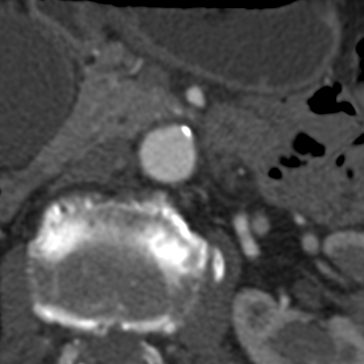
Transverse CT angiography image through the abdomen.
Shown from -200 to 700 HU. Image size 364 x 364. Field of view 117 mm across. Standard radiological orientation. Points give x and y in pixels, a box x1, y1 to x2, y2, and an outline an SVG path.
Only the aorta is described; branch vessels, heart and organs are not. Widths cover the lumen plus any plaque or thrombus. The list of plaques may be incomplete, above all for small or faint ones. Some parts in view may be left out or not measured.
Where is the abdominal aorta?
Outline M175 124H187L191 128L193 166L184 177L163 181L144 168L142 145L151 132Z.
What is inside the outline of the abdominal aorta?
Contrast-filled lumen: about 360 HU. Wall calcification: (x=186, y=130), on the left anterior side.
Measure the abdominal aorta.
19 x 17 mm.
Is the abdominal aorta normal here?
Not aneurysmal, dissected or narrowed.